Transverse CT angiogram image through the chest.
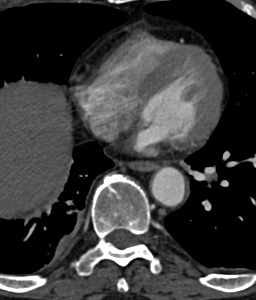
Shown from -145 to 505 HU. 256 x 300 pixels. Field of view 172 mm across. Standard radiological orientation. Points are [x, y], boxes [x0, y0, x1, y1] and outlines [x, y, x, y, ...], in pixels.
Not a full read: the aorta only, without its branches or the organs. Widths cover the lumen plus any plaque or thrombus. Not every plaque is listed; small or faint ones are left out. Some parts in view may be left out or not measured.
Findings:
Descending thoracic aorta [150, 168, 188, 206]: not aneurysmal, dissected or narrowed, measuring 27 by 25 mm. Lumen: [168, 186], about 270 HU. Non-calcified plaque or thrombus: outline [181, 173, 183, 173, 188, 180, 187, 195, 183, 201, 184, 181], along the left wall.
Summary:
No aneurysm, dissection or stenosis here. Atherosclerosis, with non-calcified plaque or thrombus.